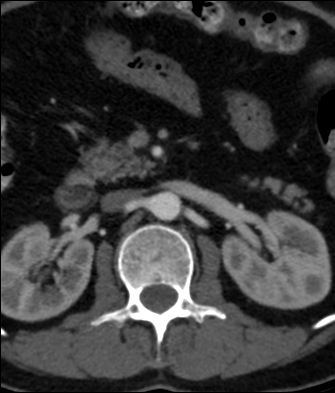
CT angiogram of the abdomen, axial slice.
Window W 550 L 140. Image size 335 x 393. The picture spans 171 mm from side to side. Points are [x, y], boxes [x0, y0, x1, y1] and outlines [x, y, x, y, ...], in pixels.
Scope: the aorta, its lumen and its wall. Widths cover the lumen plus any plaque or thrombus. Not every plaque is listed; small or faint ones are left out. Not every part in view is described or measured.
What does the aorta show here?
Abdominal aorta [151, 193, 178, 218]: single lumen, without aneurysm or stenosis, diameter about 14 mm. Patent lumen: about 250 HU.